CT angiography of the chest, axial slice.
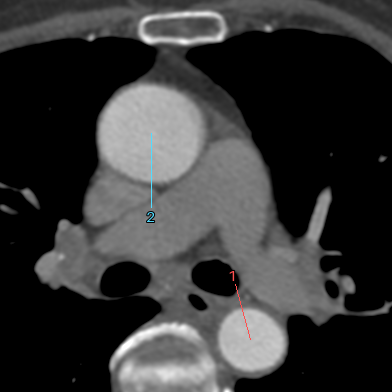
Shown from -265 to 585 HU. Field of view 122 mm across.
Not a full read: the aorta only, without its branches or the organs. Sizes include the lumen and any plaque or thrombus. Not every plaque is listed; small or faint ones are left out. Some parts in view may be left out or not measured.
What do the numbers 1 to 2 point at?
1. Lumen of the descending aorta.
2. Lumen of the ascending aorta.
No aneurysm, dissection or stenosis here.